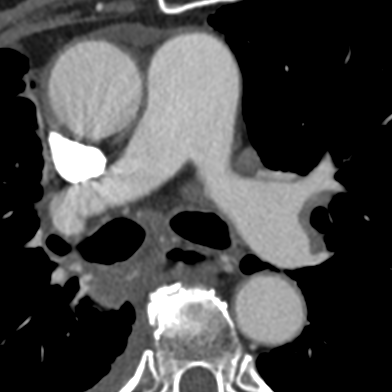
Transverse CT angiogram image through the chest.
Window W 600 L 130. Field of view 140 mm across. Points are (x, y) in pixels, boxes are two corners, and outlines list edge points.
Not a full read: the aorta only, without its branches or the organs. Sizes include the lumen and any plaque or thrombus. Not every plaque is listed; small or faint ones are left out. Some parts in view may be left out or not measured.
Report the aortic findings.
Proximal ascending aorta (49, 41)-(142, 138): not aneurysmal, dissected or narrowed, about 34 mm across. Patent lumen: near 240 HU.
Descending thoracic aorta (235, 276)-(303, 342): single lumen, without aneurysm or stenosis, diameter about 25 mm.